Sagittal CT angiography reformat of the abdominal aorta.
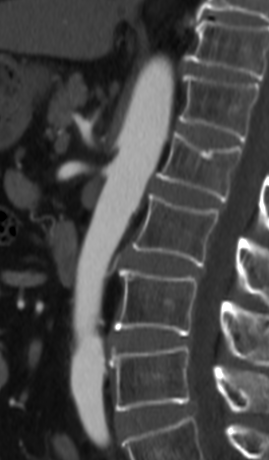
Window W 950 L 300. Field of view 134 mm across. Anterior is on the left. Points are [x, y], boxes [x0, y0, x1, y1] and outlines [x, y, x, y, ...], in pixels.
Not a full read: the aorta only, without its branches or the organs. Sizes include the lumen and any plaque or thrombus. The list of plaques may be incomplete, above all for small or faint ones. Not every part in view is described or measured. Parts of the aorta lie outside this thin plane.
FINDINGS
Aorta from the diaphragm to the abdominal part outline [152, 59, 164, 59, 171, 69, 167, 134, 101, 286, 105, 351, 101, 405, 77, 405, 69, 349, 74, 276, 106, 183, 103, 169, 118, 153, 116, 141, 136, 81]: no aneurysm, dissection or stenosis, greatest width here about 22 mm. Non-calcified wall material: [73, 343]; [100, 331].
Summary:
No aneurysm, dissection or stenosis here. Non-calcified plaque or thrombus.